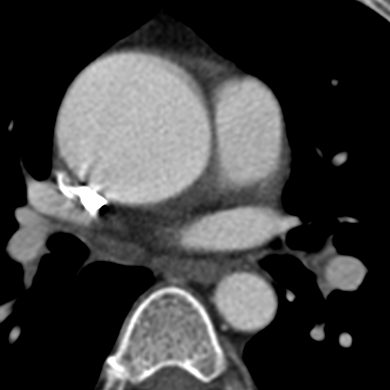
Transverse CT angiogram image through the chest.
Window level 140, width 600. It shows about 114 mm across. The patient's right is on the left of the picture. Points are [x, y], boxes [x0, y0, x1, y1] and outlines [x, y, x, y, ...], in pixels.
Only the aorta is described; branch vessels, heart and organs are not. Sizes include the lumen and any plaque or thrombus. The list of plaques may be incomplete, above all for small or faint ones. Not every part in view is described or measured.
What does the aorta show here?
Proximal ascending aorta [57, 51, 211, 204]: aneurysmal, about 45 mm across. Lumen: about 270 HU.
Descending aorta [214, 272, 275, 331]: not aneurysmal, dissected or narrowed, measuring 19 by 16 mm. Lumen: near 260 HU.